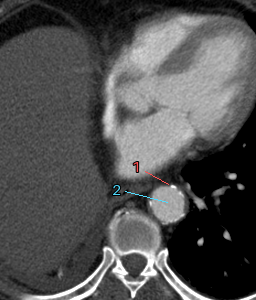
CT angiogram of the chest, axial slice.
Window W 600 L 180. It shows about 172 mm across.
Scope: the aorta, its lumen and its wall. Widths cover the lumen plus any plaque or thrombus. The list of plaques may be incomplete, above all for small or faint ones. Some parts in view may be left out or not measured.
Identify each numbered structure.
1. Calcified plaque in the descending aorta.
2. Lumen of the descending aorta.
No aneurysm, dissection or stenosis here. Calcified and non-calcified wall material.